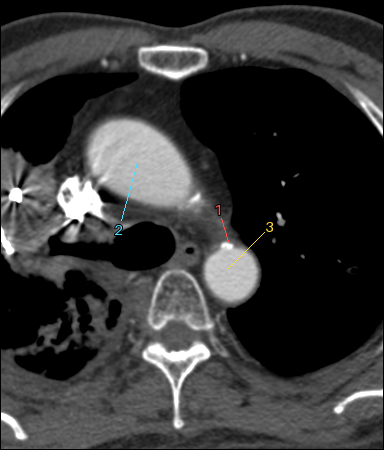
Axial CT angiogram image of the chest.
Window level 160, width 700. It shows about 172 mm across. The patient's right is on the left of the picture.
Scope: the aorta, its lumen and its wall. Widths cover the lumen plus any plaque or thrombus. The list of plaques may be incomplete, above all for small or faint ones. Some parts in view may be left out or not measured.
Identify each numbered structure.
1. Calcified plaque in the descending aorta.
2. Contrast-filled lumen of the ascending aorta.
3. Contrast-filled lumen of the descending aorta.
No aneurysm, dissection or stenosis here. Atherosclerosis, with aortic wall calcification.